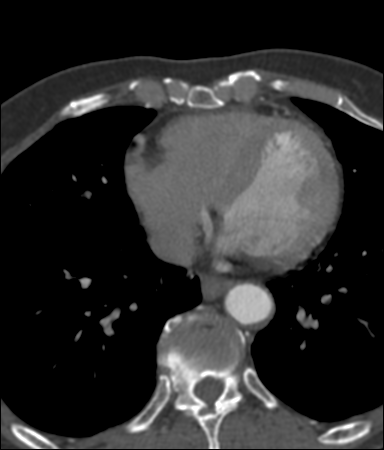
Axial CT angiography image of the chest.
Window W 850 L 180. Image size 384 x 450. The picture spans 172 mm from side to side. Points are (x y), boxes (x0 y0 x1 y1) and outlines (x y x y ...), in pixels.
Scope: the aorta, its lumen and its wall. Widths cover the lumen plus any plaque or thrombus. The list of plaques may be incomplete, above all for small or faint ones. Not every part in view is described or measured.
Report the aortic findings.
[{"segment": "descending thoracic aorta", "location": "outline (241 284 262 287 270 298 269 314 258 326 243 326 225 306 228 293 236 285)", "finding": "single lumen, without aneurysm or stenosis", "size": "21 x 19 mm"}]